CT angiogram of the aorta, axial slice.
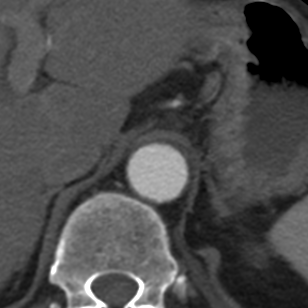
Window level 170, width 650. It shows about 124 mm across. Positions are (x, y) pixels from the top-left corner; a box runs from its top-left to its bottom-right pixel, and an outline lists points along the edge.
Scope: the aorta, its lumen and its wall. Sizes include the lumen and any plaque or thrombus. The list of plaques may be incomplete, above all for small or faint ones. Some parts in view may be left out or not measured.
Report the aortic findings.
Aorta: (129, 145)-(185, 199)
- finding: single lumen, without aneurysm or stenosis
- size: about 23 mm across
- lumen: about 290 HU